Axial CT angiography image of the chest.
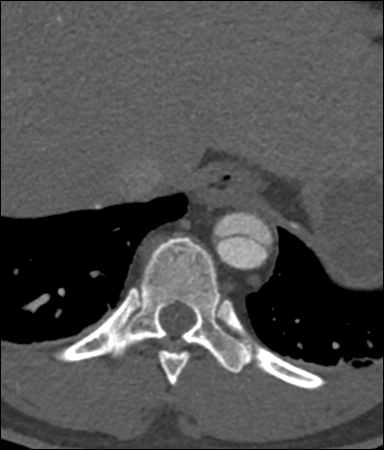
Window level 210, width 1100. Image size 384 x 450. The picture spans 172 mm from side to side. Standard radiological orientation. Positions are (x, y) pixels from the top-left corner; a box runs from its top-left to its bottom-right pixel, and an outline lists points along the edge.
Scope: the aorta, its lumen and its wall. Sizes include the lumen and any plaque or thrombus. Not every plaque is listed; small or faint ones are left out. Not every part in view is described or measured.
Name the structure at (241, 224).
False lumen of the descending thoracic aorta.
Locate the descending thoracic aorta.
Outline (233, 213) (254, 215) (269, 231) (270, 242) (266, 248) (266, 257) (258, 266) (235, 267) (219, 254) (216, 225) (226, 215).
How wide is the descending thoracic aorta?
Measuring 26 by 24 mm.
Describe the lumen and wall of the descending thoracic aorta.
True lumen: outline (228, 237) (255, 240) (266, 251) (266, 257) (258, 266) (253, 267) (235, 267) (229, 264) (218, 251) (218, 243), on the posterior side. False lumen: (241, 224), on the anterior side, about 320 HU.
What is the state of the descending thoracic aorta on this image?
Dissected, with a true and a false lumen.